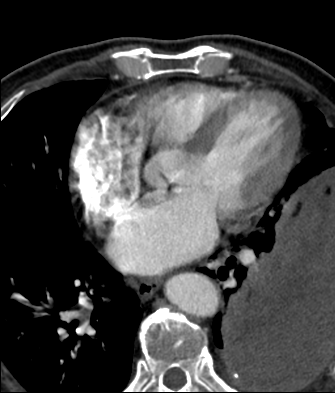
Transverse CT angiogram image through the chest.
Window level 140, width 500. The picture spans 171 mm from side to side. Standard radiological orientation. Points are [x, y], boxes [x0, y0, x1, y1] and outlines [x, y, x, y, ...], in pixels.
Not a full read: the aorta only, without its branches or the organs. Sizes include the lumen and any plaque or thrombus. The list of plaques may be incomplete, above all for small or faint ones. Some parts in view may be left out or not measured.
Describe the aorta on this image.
Descending thoracic aorta: [165, 272, 218, 316]
- finding: not aneurysmal, dissected or narrowed
- size: about 21 mm wide, cut at a slant